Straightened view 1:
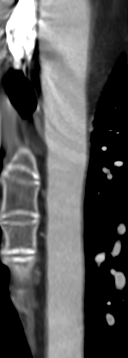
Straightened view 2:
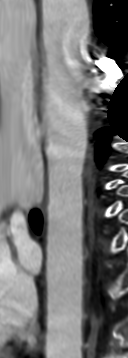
CT angiogram: the aorta straightened along its center line, two perpendicular views.
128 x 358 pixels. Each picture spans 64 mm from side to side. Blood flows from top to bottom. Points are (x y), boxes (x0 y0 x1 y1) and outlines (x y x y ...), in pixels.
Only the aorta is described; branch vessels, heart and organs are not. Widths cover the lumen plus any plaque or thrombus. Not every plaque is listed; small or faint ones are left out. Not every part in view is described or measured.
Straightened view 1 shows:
Aorta from the ascending part to the descending thoracic part outline (40 0 85 0 88 8 86 73 83 79 86 163 80 197 83 247 83 290 80 297 83 330 82 357 47 357 46 355 48 150 44 136 46 123 43 107 45 103 42 86 42 52 40 38 37 35): no aneurysm, dissection or stenosis, up to about 24 mm wide on this picture.
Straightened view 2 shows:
Aorta from the ascending part to the descending thoracic part outline (42 0 84 0 89 38 86 48 90 57 85 75 95 69 81 97 90 107 86 111 87 143 81 173 83 357 46 357 44 352 47 331 47 242 44 237 48 226 49 165 44 119 47 99 43 82 47 56): not aneurysmal, dissected or narrowed, greatest width here about 22 mm.
Summary:
No aneurysm, dissection or stenosis here.